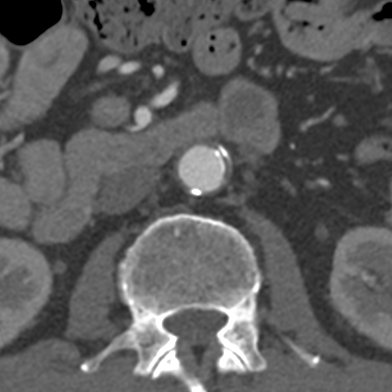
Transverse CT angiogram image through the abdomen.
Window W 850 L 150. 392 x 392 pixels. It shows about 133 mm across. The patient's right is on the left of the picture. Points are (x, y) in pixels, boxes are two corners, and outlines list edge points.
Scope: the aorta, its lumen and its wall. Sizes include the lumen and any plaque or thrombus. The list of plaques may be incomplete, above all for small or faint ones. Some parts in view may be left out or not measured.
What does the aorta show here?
Abdominal aorta: outline (197, 143) (220, 145) (229, 154) (224, 180) (203, 195) (191, 195) (177, 175) (181, 155)
- finding: single lumen, without aneurysm or stenosis
- size: measuring 19 by 17 mm
- lumen: outline (197, 145) (210, 148) (222, 172) (220, 184) (206, 192) (188, 187) (179, 177) (179, 161), about 320 HU
- wall calcification: (196, 192), on the posterior side; (224, 152), on the left anterior side